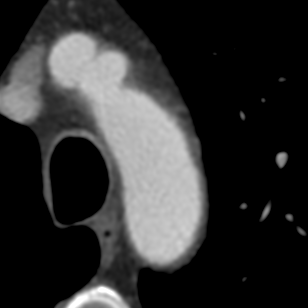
Transverse CT angiography image through the upper chest.
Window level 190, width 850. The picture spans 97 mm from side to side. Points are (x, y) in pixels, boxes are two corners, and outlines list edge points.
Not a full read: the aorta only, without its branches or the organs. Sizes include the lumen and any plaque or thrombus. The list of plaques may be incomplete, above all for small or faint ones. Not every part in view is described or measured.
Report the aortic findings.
Aortic arch outline (58, 60) (111, 72) (121, 79) (124, 89) (146, 96) (161, 111) (176, 117) (176, 128) (182, 134) (195, 170) (199, 214) (189, 243) (174, 258) (151, 260) (134, 243) (120, 160) (100, 126) (94, 102) (78, 86) (62, 84) (56, 77) (54, 64): single lumen, without aneurysm or stenosis, seen along its length, about 23 mm in width. Patent lumen: near 390 HU.